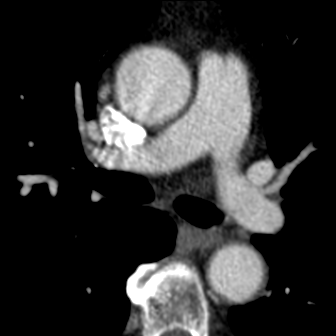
CT angiography of the chest, axial slice.
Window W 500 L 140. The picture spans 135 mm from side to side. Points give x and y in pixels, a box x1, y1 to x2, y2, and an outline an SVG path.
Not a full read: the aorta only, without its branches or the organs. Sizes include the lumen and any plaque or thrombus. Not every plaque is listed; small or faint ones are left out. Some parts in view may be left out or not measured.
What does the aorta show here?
Ascending aorta outline M143 47H157L171 52L189 72L186 102L167 120L152 125H139L120 108L116 97V73L129 55Z: single lumen, without aneurysm or stenosis, diameter about 30 mm. Lumen: about 270 HU.
Descending aorta outline M225 246H246L266 268V285L249 302L224 299L207 282L210 258Z: no aneurysm, dissection or stenosis, about 24 mm across.